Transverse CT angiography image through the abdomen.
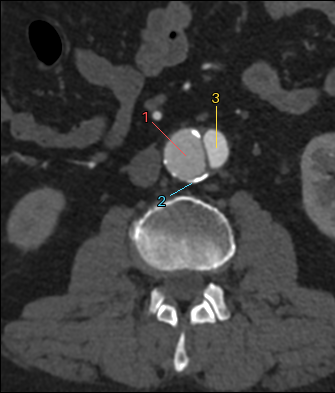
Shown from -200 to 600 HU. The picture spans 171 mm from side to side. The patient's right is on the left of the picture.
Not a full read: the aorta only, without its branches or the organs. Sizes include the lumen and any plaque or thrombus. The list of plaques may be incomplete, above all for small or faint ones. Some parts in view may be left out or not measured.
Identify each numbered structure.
1. False lumen of the abdominal aorta.
2. Wall calcification in the abdominal aorta.
3. True lumen of the abdominal aorta.
Dissection of the abdominal aorta. Aortic wall calcification.